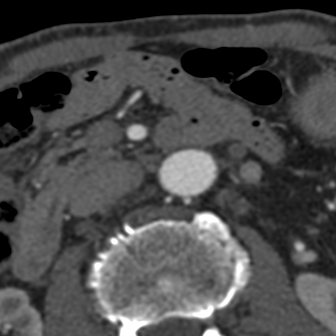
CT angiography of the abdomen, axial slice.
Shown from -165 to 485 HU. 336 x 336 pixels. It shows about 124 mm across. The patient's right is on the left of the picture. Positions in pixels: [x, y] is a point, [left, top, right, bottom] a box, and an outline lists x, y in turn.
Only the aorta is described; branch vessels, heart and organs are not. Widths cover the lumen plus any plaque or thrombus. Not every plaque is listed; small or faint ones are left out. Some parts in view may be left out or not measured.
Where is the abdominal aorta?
[161, 152, 214, 194].
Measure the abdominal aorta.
Short axis about 16 mm (oblique cut).
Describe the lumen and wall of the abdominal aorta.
Contrast-filled lumen: about 300 HU.
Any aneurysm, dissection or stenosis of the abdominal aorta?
No aneurysm, dissection or stenosis.